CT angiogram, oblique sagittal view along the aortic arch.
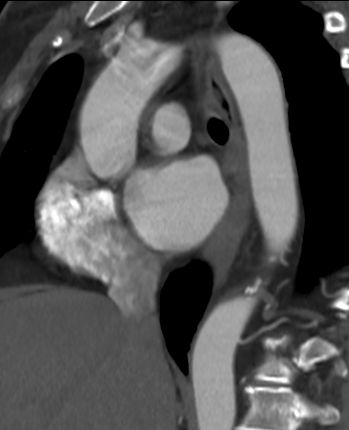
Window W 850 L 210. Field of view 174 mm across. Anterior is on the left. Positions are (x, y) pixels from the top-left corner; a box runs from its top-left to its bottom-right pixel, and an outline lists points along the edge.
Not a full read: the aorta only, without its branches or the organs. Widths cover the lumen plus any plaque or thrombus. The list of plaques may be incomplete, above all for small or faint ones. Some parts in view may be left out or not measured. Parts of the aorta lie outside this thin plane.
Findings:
Aorta from the ascending part to the arch outline (138, 25) (142, 38) (177, 48) (177, 59) (173, 68) (158, 83) (143, 106) (136, 126) (133, 156) (86, 156) (81, 141) (81, 115) (86, 99) (94, 83) (108, 67) (111, 58) (117, 57) (123, 38) (131, 33) (131, 28): no aneurysm, dissection or stenosis, greatest width here about 28 mm.
Aorta from the arch to the descending thoracic part outline (227, 35) (229, 37) (238, 35) (257, 45) (272, 63) (278, 78) (294, 183) (295, 219) (291, 236) (277, 251) (276, 249) (274, 251) (273, 247) (271, 249) (271, 243) (265, 235) (255, 203) (245, 123) (239, 103) (224, 74) (217, 48) (217, 41) (219, 42): no aneurysm, dissection or stenosis, up to about 24 mm wide on this picture.
Aorta from the descending thoracic part to the diaphragm outline (249, 285) (252, 285) (254, 290) (255, 286) (255, 291) (250, 295) (252, 304) (232, 353) (234, 410) (230, 429) (200, 429) (193, 387) (195, 345) (202, 328) (218, 305) (222, 305) (225, 298) (229, 297) (234, 290) (246, 288): single lumen, without aneurysm or stenosis, up to about 20 mm wide on this picture. Non-calcified wall material: outline (239, 288) (243, 289) (247, 296) (227, 301) (226, 298) (230, 296) (230, 293).
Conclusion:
No aneurysm, dissection or stenosis here. Atherosclerosis, with non-calcified plaque or thrombus.